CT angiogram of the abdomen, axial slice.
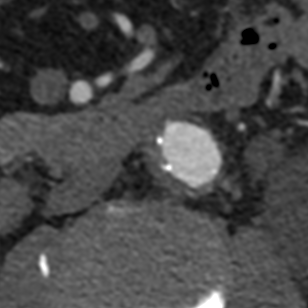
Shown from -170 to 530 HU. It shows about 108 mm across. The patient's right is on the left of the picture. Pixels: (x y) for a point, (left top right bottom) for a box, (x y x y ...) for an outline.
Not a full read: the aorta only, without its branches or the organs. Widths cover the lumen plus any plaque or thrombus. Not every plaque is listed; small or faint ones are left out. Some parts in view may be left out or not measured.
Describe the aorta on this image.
Abdominal aorta outline (165 122 196 126 215 143 219 153 217 173 214 182 198 196 181 198 171 194 149 166 149 144): dissection, about 26 mm across. True lumen: outline (174 122 204 130 215 143 219 165 212 170 214 176 211 179 192 186 171 171 172 164 163 155 161 143 165 128 171 126 173 130), on the left anterior side, near 320 HU. Non-calcified plaque or thrombus: (177 187), on the right posterior side. Wall calcification: (160 140), along the right anterior wall; (168 167), on the right posterior side.